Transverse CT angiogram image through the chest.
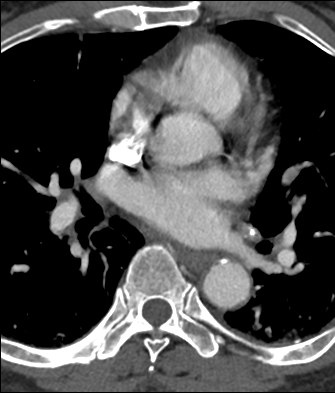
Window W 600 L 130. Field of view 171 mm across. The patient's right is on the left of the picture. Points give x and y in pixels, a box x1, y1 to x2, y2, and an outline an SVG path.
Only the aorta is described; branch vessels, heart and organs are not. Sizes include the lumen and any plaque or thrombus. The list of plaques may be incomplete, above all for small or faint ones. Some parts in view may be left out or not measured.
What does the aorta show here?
Descending thoracic aorta x1=204 y1=258 x2=248 y2=306: not aneurysmal, dissected or narrowed, measuring 24 by 23 mm. Wall calcification: (x=224, y=261), along the anterior wall.